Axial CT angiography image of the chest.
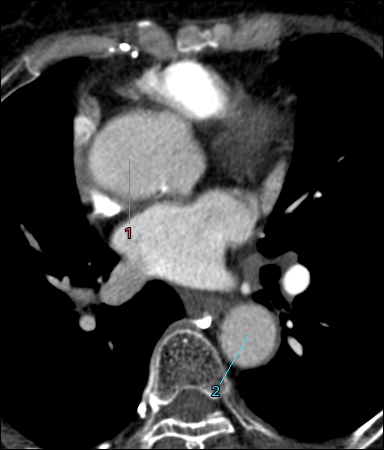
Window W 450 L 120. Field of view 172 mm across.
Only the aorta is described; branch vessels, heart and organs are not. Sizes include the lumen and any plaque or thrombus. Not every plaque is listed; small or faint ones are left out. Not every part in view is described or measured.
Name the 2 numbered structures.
1. Patent lumen of the proximal ascending aorta.
2. Patent lumen of the descending thoracic aorta.
Borderline calibre of the proximal ascending aorta. Atherosclerosis, with non-calcified plaque or thrombus.